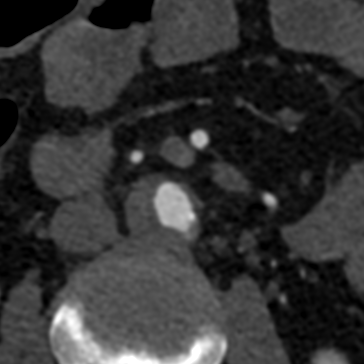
Axial CT angiogram image of the abdomen.
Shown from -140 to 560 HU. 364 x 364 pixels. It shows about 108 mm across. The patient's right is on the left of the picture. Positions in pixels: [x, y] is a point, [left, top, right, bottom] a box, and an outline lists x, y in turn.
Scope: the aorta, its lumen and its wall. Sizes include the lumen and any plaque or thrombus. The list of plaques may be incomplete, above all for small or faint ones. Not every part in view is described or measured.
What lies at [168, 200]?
True lumen of the abdominal aorta.
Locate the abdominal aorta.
[127, 177, 196, 246].
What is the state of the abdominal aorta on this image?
Dissection.
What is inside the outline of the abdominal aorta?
True lumen: outline [166, 182, 175, 184, 187, 196, 190, 204, 178, 205, 178, 212, 187, 223, 186, 230, 166, 226, 158, 218, 154, 198, 158, 187], on the left anterior side, about 340 HU. False lumen: outline [150, 177, 165, 179, 155, 191, 153, 205, 157, 218, 166, 227, 188, 233, 179, 244, 148, 244, 129, 225, 129, 194], along the right wall, about 60 HU.
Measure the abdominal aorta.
Diameter about 21 mm.